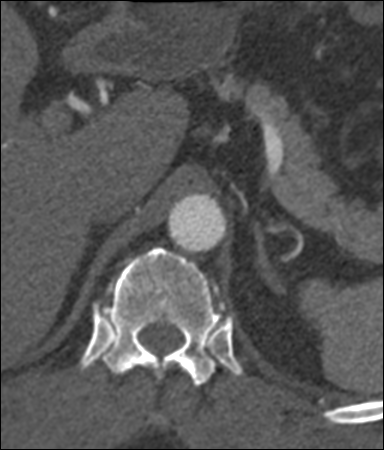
CT angiogram of the aorta, axial slice.
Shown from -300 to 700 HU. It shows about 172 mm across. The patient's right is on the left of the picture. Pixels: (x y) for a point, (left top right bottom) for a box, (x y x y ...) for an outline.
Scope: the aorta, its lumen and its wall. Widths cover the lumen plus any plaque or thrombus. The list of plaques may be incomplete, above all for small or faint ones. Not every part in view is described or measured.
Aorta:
Aorta outline (189 195 207 195 219 208 224 219 224 233 208 249 187 249 171 236 171 210): not aneurysmal, dissected or narrowed, measuring 25 by 25 mm. Contrast-filled lumen: near 370 HU.
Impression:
No aneurysm, dissection or stenosis here.